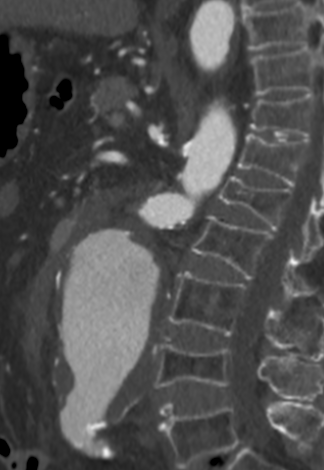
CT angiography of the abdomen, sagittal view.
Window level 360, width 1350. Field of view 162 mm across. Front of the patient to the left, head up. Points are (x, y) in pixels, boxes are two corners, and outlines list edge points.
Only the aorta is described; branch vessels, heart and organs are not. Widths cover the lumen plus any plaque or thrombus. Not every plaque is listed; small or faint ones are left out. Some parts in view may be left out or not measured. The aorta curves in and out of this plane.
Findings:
Descending thoracic aorta outline (208, 0) (221, 0) (229, 4) (236, 17) (233, 20) (229, 38) (239, 39) (236, 45) (228, 47) (236, 49) (235, 53) (226, 53) (215, 70) (203, 70) (199, 67) (189, 40) (189, 30) (195, 20) (195, 13) (199, 6): not aneurysmal, dissected or narrowed, cut off-center by this plane. Non-calcified wall material: (231, 51); (233, 42).
Aorta from the diaphragm to the abdominal part outline (210, 107) (223, 107) (233, 127) (236, 140) (230, 163) (211, 194) (198, 200) (204, 207) (196, 208) (191, 218) (172, 225) (168, 219) (157, 217) (149, 208) (140, 205) (154, 194) (183, 190) (178, 180) (187, 162) (181, 155) (183, 146) (196, 137) (199, 122): not aneurysmal, dissected or narrowed, up to about 22 mm wide on this picture. Calcified plaque: (187, 146).
Abdominal aorta outline (140, 206) (172, 226) (187, 221) (161, 230) (156, 240) (135, 241) (160, 249) (166, 265) (158, 280) (168, 290) (159, 304) (168, 333) (150, 361) (150, 387) (121, 423) (61, 428) (52, 360) (60, 340) (57, 269) (67, 265) (64, 251) (85, 239) (90, 226) (141, 221): aneurysm, greatest width here about 52 mm. Patent lumen: outline (107, 229) (121, 229) (143, 246) (160, 270) (148, 336) (103, 418) (96, 420) (103, 426) (62, 428) (59, 414) (74, 386) (63, 352) (62, 328) (65, 282) (71, 259) (77, 255) (72, 247). Non-calcified wall material: outline (59, 342) (62, 343) (63, 355) (73, 375) (73, 386) (64, 399) (64, 405) (61, 404) (63, 399) (59, 391) (55, 389) (58, 385) (55, 380) (57, 376) (55, 370) (60, 359) (56, 354); outline (159, 281) (166, 290) (164, 302) (159, 305) (166, 312) (164, 325) (168, 332) (160, 335) (165, 343) (155, 343) (151, 348) (152, 359) (148, 362) (150, 387) (124, 405) (110, 423) (105, 416) (106, 410) (135, 367) (148, 340) (151, 307); outline (121, 224) (144, 226) (145, 231) (157, 234) (158, 237) (156, 240) (131, 240) (133, 233) (120, 228). Calcified plaque: (144, 212); (170, 226); (182, 221).
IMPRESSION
Aneurysm of the abdominal aorta. Calcified plaque and non-calcified plaque or thrombus.